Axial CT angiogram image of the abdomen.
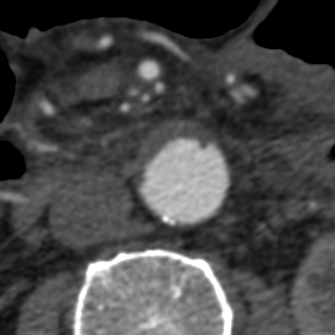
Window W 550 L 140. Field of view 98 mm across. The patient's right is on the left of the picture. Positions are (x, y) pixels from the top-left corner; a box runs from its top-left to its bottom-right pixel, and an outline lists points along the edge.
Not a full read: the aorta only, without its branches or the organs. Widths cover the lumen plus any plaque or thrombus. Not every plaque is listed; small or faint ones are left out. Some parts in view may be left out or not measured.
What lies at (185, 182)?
Patent lumen of the abdominal aorta.
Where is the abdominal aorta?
(132, 125)-(228, 225).
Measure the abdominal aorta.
About 29 mm across.
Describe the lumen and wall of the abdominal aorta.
Patent lumen: outline (176, 137) (197, 139) (203, 148) (214, 144) (228, 170) (228, 188) (221, 204) (211, 216) (195, 223) (178, 223) (165, 214) (155, 214) (139, 190) (148, 160). Non-calcified plaque or thrombus: (150, 146), along the right anterior wall.
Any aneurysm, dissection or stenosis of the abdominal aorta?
Mild dilatation; no dissection or stenosis.